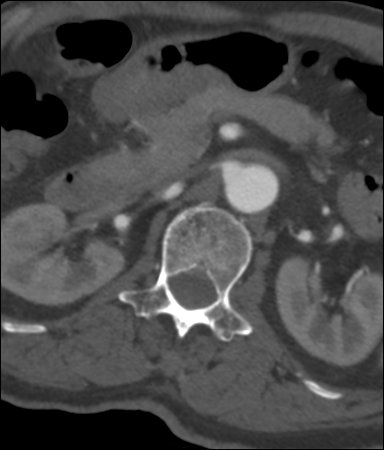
Transverse CT angiography image through the aorta.
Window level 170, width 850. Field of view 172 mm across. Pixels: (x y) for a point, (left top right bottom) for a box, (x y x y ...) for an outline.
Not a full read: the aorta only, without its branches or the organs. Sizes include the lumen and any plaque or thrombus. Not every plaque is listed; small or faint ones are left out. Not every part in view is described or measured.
FINDINGS
Aorta (224 162 276 210): not aneurysmal, dissected or narrowed, diameter about 23 mm. Patent lumen: near 360 HU.
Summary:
No aneurysm, dissection or stenosis here.